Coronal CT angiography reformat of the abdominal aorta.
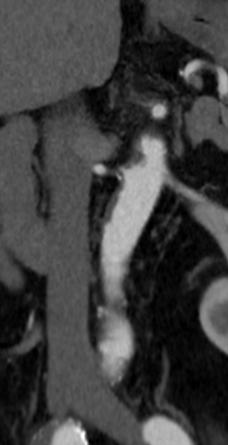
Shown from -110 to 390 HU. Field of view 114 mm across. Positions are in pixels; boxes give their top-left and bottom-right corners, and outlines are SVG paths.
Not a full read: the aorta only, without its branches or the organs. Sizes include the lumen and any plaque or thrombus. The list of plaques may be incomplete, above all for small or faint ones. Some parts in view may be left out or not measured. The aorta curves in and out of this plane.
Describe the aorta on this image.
Abdominal aorta: outline M143 137L160 140L165 149L162 157L168 177L161 184L140 233L122 262L119 291H108L102 261L104 225L109 204L124 187V174L132 162L131 157L140 150L135 144Z
- finding: single lumen, without aneurysm or stenosis
- size: only partly in this plane
- non-calcified wall material: (x=110, y=211); (x=138, y=158)
Abdominal aorta: outline M116 321H125L128 324L132 341L131 353L116 371H109L103 368L104 356L99 347L109 337L110 324Z
- finding: no aneurysm, dissection or stenosis
- size: cut off-center by this plane